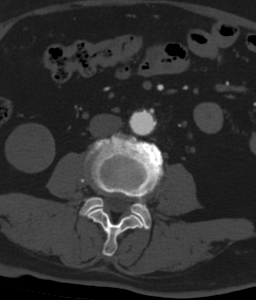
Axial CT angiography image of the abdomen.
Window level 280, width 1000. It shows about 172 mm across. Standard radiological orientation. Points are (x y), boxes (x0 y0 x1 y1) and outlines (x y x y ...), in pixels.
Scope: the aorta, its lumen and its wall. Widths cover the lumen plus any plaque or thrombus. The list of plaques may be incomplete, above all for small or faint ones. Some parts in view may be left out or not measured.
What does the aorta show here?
Abdominal aorta outline (142 109 150 111 156 118 156 126 148 134 136 133 130 125 131 117): single lumen, without aneurysm or stenosis, 18 x 17 mm.